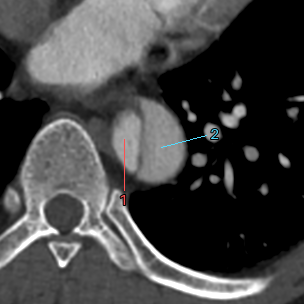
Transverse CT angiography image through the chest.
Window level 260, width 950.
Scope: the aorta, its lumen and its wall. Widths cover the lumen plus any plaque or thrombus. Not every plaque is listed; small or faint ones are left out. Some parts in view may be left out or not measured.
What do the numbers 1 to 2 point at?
1. True lumen of the descending thoracic aorta.
2. False lumen of the descending thoracic aorta.
Dissection of the descending thoracic aorta.